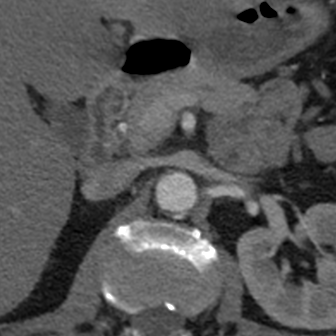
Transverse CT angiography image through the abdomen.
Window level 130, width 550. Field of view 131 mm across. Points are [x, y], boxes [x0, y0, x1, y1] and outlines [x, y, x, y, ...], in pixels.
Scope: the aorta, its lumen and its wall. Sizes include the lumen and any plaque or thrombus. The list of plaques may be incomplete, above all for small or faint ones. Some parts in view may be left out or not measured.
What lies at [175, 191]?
Contrast-filled lumen of the abdominal aorta.
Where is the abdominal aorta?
[156, 172, 195, 214].
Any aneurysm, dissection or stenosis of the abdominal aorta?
Not aneurysmal, dissected or narrowed.
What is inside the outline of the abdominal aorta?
Contrast-filled lumen: near 200 HU.
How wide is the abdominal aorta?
About 16 mm across.